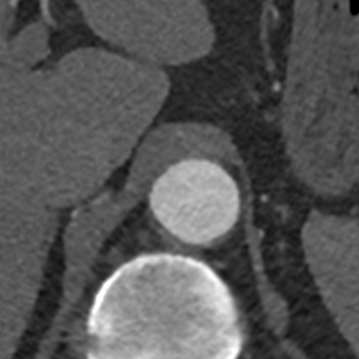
Axial CT angiogram image of the aorta.
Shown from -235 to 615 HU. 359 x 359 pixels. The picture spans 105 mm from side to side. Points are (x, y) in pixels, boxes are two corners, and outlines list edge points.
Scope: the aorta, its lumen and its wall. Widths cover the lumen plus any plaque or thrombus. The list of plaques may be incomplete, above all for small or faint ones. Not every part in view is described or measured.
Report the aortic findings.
Aorta: (149, 158)-(240, 244)
- finding: single lumen, without aneurysm or stenosis
- size: measuring 26 by 24 mm